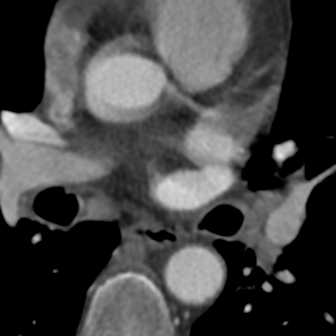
CT angiography of the chest, axial slice.
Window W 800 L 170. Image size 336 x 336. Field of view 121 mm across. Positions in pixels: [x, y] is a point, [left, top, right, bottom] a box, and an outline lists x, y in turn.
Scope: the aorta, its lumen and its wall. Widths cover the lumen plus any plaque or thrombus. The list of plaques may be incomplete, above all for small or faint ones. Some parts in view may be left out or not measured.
FINDINGS
Proximal ascending aorta [86, 55, 165, 117]: not aneurysmal, dissected or narrowed, about 22 mm wide, cut at a slant. Lumen: about 340 HU.
Descending aorta [166, 248, 220, 301]: not aneurysmal, dissected or narrowed, diameter about 20 mm. Lumen: near 320 HU.
Impression:
No aneurysm, dissection or stenosis here.